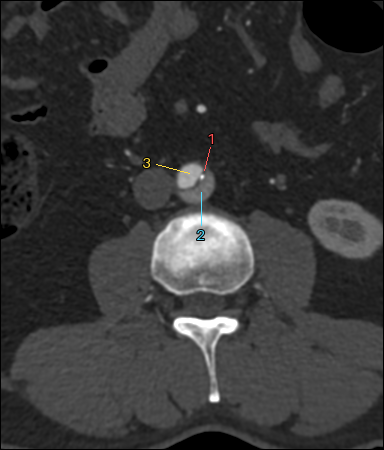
Axial CT angiography image of the abdomen.
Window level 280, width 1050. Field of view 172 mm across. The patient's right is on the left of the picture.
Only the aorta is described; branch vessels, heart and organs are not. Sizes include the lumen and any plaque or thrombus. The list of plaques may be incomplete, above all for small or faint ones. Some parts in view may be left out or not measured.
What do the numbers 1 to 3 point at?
1. Calcified plaque in the abdominal aorta.
2. False lumen of the abdominal aorta.
3. True lumen of the abdominal aorta.
Dissection of the abdominal aorta. Calcified plaque.